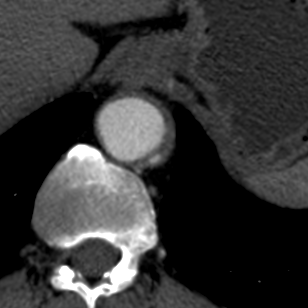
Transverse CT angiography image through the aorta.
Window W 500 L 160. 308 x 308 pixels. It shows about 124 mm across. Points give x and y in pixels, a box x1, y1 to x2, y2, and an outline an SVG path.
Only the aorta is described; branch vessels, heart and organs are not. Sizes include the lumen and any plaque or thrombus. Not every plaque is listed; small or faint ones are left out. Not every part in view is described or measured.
FINDINGS
Aorta outline M125 98L156 103L173 120V146L156 163L134 165L114 157L105 146L99 128L100 113L108 104Z: dissected segment, measuring 32 by 27 mm. True lumen: (x=131, y=128). Non-calcified plaque or thrombus: outline M153 103L163 108L173 120V146L163 158L160 159L157 155L152 157L150 165H134L131 161L149 153L162 140L164 118Z, along the left wall.
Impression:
Dissection of the aorta.